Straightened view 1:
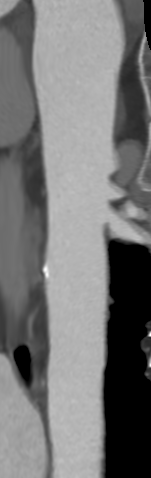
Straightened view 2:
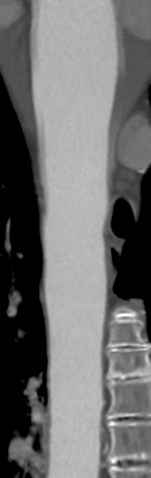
CT angiography: the aorta straightened along its center line, two perpendicular views.
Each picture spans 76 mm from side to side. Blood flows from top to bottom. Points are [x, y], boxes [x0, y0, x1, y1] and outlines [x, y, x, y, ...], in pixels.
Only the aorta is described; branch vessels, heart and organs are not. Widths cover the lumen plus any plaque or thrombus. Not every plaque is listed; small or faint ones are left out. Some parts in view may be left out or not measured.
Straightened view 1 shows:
Aorta from the ascending part to the descending thoracic part [34, 0, 121, 477]: mildly dilated in the ascending part, greatest width here about 42 mm. Calcified plaque: [45, 269].
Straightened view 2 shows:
Aorta from the ascending part to the descending thoracic part [34, 0, 115, 477]: borderline in width in the ascending part, below aneurysm size; no dissection or stenosis, up to about 39 mm wide on this picture.
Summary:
Mild dilatation of the ascending aorta. Borderline calibre of the ascending aorta. Atherosclerosis, with calcified plaque.